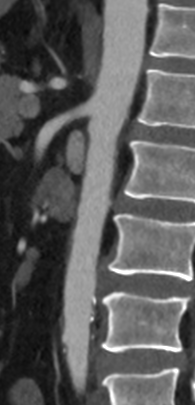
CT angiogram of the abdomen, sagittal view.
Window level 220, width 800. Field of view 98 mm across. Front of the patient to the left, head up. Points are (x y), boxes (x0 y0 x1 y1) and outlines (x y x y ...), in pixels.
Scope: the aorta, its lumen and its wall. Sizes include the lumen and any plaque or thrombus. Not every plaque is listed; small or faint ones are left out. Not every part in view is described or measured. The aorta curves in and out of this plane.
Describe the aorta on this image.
Aorta from the descending thoracic part to the abdominal part outline (106 0 145 0 143 53 113 144 107 210 94 266 96 301 90 307 94 342 86 363 69 363 59 341 65 331 59 324 66 321 70 261 65 248 74 242 86 176 91 143 91 115 86 105 95 94 102 67): not aneurysmal, dissected or narrowed, greatest width here about 20 mm. Non-calcified plaque or thrombus: (69 249), near 50 HU. Calcified plaque: (94 300).